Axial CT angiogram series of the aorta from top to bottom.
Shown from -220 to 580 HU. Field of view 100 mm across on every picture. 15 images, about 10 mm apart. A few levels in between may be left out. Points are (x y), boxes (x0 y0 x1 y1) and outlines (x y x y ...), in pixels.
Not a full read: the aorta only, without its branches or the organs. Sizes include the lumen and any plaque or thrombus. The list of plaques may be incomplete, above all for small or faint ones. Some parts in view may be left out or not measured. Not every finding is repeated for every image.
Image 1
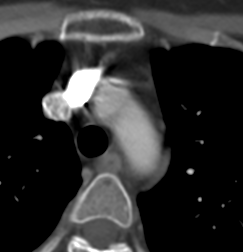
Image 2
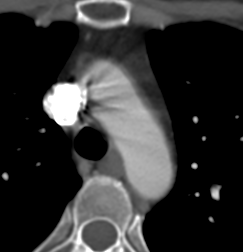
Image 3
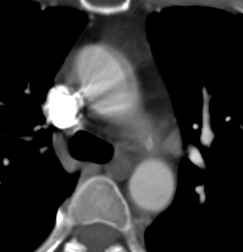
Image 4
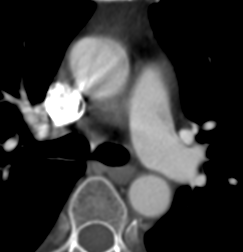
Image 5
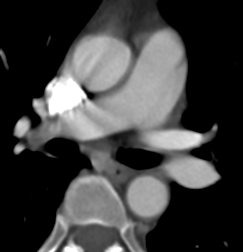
Image 4. Ascending aorta (70 37 128 100): unremarkable, measuring 27 by 24 mm. Descending thoracic aorta (129 176 168 215): unremarkable, diameter about 17 mm.
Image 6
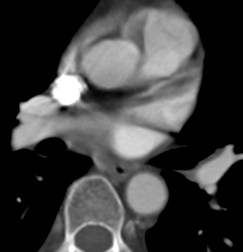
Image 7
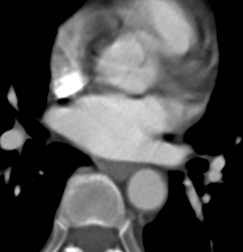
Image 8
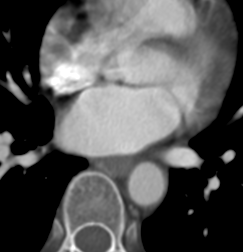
Image 7. Descending thoracic aorta (129 169 165 209): unremarkable, measuring 17 by 15 mm.
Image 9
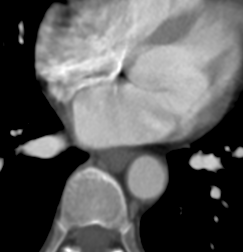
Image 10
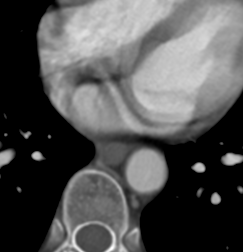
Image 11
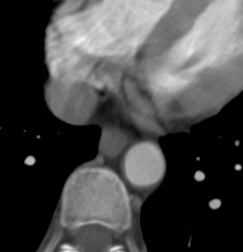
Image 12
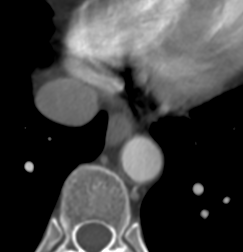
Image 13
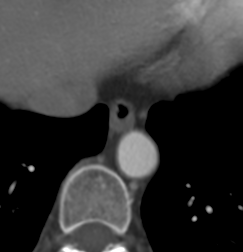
Image 11. Descending thoracic aorta (125 143 164 184): unremarkable, 18 x 16 mm.
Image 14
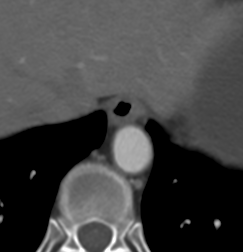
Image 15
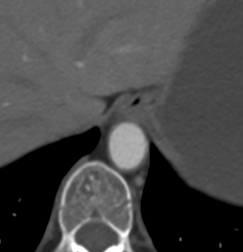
Image 15. Aorta (109 124 146 168): unremarkable, 19 x 16 mm.
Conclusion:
Normal aorta on these images.